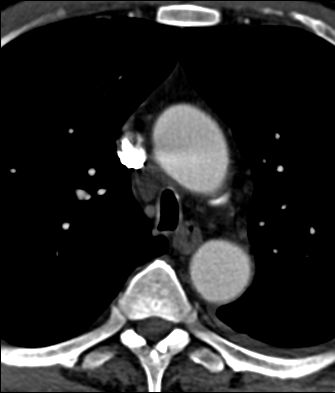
CT angiography of the chest, axial slice.
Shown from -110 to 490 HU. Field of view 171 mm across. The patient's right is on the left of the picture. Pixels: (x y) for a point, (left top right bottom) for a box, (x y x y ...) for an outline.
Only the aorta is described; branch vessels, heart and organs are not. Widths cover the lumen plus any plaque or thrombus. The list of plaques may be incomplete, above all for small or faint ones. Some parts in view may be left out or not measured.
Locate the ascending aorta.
Outline (178 105 194 107 205 114 222 135 227 151 226 171 220 184 211 192 186 188 170 176 155 159 156 143 153 139 153 131 156 123 166 110).
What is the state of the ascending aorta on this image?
Borderline calibre; not dissected or narrowed.
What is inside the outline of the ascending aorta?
Patent lumen: about 270 HU.
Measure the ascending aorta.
About 35 mm wide, cut at a slant.
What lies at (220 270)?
Patent lumen of the descending thoracic aorta.
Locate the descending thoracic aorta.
Outline (210 241 229 242 239 248 248 258 247 283 239 292 226 300 206 299 191 278 191 262 194 254).
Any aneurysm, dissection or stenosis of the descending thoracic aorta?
Mild dilatation; no dissection or stenosis.
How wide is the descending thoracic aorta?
31 x 30 mm.
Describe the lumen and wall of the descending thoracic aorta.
Patent lumen: near 280 HU.